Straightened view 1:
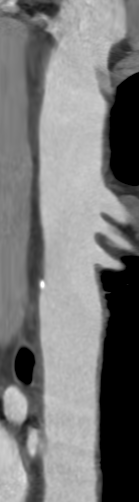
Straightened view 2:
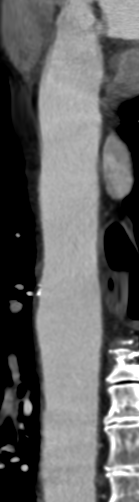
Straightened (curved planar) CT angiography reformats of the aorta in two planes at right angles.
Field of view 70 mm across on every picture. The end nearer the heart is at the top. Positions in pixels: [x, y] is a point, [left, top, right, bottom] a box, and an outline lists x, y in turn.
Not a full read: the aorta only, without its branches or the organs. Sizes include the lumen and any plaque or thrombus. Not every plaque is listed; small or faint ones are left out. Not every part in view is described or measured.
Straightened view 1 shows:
Aorta from the ascending part to the descending thoracic part [38, 0, 114, 501]: single lumen, without aneurysm or stenosis, greatest width here about 33 mm. Calcified plaque: [42, 284].
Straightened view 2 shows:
Aorta from the ascending part to the descending thoracic part [35, 0, 103, 501]: no aneurysm, dissection or stenosis, greatest width here about 32 mm. Calcified plaque: [39, 293].
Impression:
No aneurysm, dissection or stenosis here. Atherosclerosis, with calcified plaque.